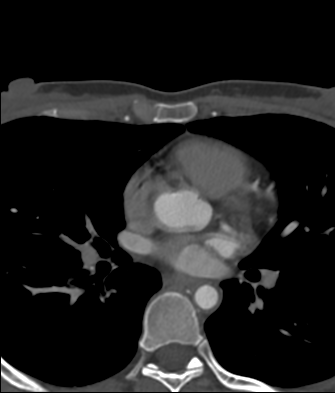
Axial CT angiogram image of the chest.
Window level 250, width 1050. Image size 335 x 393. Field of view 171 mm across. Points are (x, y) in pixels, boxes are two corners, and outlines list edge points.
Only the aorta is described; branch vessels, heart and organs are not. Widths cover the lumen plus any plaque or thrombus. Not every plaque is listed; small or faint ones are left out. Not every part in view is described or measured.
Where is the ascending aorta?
Outline (181, 190) (195, 191) (198, 197) (210, 207) (210, 219) (199, 230) (169, 231) (157, 223) (153, 211) (155, 200) (162, 193) (175, 193).
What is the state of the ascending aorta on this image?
Single lumen, without aneurysm or stenosis.
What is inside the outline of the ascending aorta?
Contrast-filled lumen: near 390 HU.
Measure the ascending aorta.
About 22 mm wide, cut at a slant.
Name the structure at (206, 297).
Contrast-filled lumen of the descending thoracic aorta.
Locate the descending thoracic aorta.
Outline (203, 286) (209, 286) (216, 292) (215, 303) (209, 308) (201, 307) (195, 300) (195, 292).
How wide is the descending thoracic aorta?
Diameter about 12 mm.
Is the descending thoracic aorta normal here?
No aneurysm, dissection or stenosis.
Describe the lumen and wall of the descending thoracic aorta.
Contrast-filled lumen: about 430 HU.